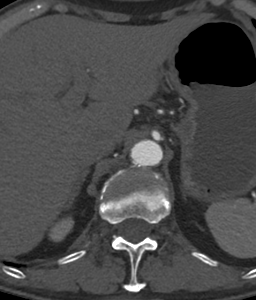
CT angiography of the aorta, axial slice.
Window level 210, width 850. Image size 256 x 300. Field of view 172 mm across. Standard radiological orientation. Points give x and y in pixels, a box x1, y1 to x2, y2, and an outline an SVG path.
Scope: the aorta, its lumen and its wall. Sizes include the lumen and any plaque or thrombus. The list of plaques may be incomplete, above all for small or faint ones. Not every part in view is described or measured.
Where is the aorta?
x1=132 y1=141 x2=161 y2=164.
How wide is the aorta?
About 16 mm wide, cut at a slant.
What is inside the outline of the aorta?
Contrast-filled lumen: near 400 HU.
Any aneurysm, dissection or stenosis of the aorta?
No aneurysm, dissection or stenosis.